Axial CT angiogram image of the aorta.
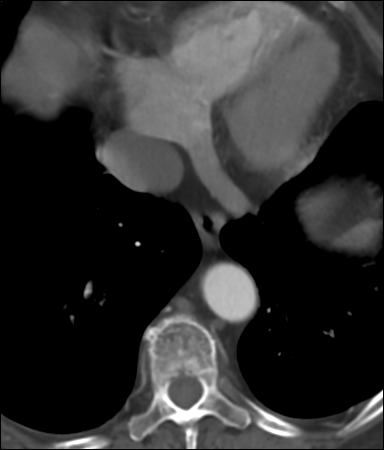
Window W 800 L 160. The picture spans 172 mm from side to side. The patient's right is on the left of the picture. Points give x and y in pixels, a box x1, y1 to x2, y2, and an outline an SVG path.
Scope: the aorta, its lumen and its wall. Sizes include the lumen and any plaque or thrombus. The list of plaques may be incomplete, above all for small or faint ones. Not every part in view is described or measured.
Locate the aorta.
x1=206 y1=266 x2=254 y2=318.
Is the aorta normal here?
Not aneurysmal, dissected or narrowed.
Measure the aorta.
Short axis about 21 mm (oblique cut).
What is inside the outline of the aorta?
Patent lumen: about 340 HU.